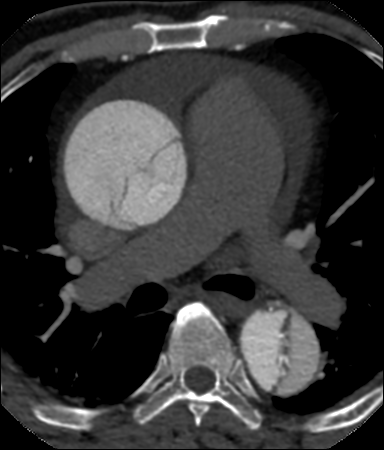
Axial CT angiography image of the chest.
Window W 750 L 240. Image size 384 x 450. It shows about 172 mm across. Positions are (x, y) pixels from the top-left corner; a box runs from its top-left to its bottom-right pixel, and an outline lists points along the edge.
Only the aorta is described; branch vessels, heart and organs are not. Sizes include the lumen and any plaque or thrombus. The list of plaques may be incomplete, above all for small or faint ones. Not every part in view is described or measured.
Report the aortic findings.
[{"segment": "ascending aorta", "location": "outline (115, 101) (140, 102) (159, 111) (177, 130) (185, 156) (185, 180) (177, 202) (156, 221) (133, 228) (117, 228) (92, 218) (72, 197) (66, 182) (66, 147) (78, 123) (95, 108)", "finding": "aneurysm with dissection", "size": "58 x 54 mm", "true lumen": "(152, 191), on the left posterior side, near 340 HU", "false lumen": "outline (115, 101) (140, 102) (155, 108) (173, 125) (179, 137) (176, 137) (173, 143) (168, 143) (152, 153) (125, 183) (117, 200) (116, 226) (113, 226) (92, 218) (72, 197) (66, 182) (65, 154) (78, 123) (95, 108), on the right anterior side, near 320 HU"},
{"segment": "descending thoracic aorta", "location": "outline (268, 308) (293, 311) (299, 315) (309, 325) (317, 342) (317, 368) (312, 377) (294, 392) (277, 393) (265, 390) (249, 371) (240, 347) (240, 336) (245, 322) (255, 311) (264, 311)", "finding": "dissection, with two lumens", "size": "short axis about 34 mm (oblique cut)", "true lumen": "outline (279, 309) (286, 311) (287, 315) (277, 334) (281, 348) (275, 359) (279, 364) (278, 375) (275, 383) (270, 385) (270, 390) (265, 390) (249, 371) (248, 362) (243, 356) (240, 336) (245, 322) (255, 311) (273, 314), along the right wall", "false lumen": "outline (295, 315) (299, 315) (314, 333) (318, 346) (317, 368) (302, 387) (294, 392) (278, 393) (278, 385) (282, 381) (279, 371) (283, 371) (287, 378) (294, 375) (294, 366) (283, 362) (283, 357) (296, 351) (299, 338) (296, 336) (290, 339) (288, 335) (290, 326) (296, 319), on the left side, near 270 HU"}]
Stanford type A dissection, since it involves the ascending aorta.